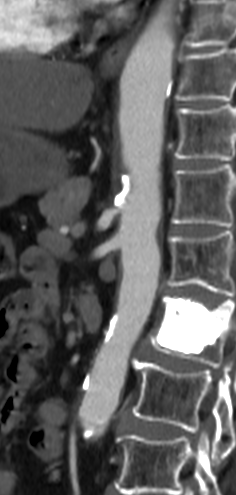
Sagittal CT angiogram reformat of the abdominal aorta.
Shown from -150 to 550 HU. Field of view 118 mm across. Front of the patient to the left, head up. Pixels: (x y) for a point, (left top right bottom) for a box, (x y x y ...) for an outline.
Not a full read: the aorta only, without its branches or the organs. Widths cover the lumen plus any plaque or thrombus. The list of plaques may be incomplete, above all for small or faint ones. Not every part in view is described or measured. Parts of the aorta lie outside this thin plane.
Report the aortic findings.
Aorta from the descending thoracic part to the abdominal part outline (158 17 167 19 174 76 170 95 162 99 156 166 158 283 126 356 108 424 85 436 72 409 86 396 84 379 118 312 123 282 123 217 114 206 122 176 131 169 120 129 123 74): single lumen, without aneurysm or stenosis, up to about 24 mm wide on this picture. Non-calcified plaque or thrombus: outline (79 398 83 399 82 405 77 409 81 427 76 425 77 421 72 410). Calcified plaque: (85 385); (88 433); (112 323); (118 199); (168 91).